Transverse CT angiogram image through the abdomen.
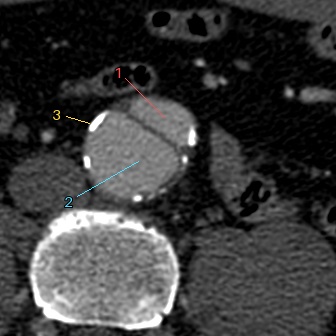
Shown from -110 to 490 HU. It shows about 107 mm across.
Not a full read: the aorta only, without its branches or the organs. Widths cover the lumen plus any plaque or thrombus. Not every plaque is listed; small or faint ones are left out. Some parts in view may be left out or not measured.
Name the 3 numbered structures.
1. True lumen of the abdominal aorta.
2. False lumen of the abdominal aorta.
3. Wall calcification in the abdominal aorta.
Dissection of the abdominal aorta. Aortic wall calcification.